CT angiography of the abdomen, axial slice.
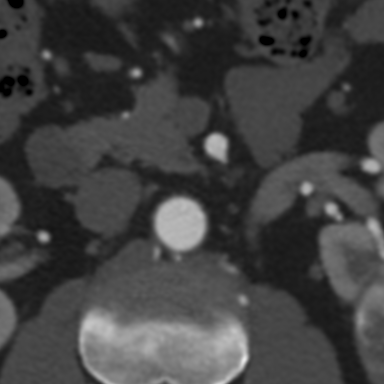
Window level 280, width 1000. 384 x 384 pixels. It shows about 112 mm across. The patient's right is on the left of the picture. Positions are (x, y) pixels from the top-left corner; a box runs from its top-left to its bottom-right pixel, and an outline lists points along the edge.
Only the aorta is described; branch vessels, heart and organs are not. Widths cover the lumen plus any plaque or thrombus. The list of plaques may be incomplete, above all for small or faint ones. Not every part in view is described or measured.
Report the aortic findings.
Abdominal aorta: (154, 198)-(206, 252)
- finding: no aneurysm, dissection or stenosis
- size: measuring 16 by 15 mm
- contrast-filled lumen: near 480 HU